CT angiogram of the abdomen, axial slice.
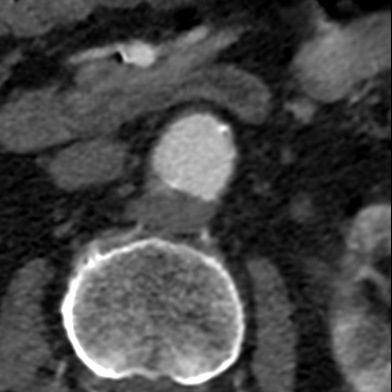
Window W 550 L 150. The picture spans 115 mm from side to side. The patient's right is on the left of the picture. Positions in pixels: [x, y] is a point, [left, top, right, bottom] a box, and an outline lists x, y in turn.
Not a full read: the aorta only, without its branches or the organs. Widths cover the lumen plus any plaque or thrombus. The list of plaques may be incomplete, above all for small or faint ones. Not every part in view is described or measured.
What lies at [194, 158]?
Contrast-filled lumen of the abdominal aorta.
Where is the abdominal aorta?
Outline [194, 110, 204, 110, 229, 128, 232, 169, 220, 190, 216, 211, 202, 225, 179, 230, 165, 225, 151, 211, 146, 188, 153, 172, 155, 149, 171, 126].
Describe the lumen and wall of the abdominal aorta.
Contrast-filled lumen: outline [192, 115, 213, 117, 220, 133, 218, 138, 227, 136, 232, 145, 232, 169, 213, 200, 181, 191, 174, 182, 164, 187, 153, 165, 162, 138, 177, 121], on the anterior side. Non-calcified plaque or thrombus: outline [153, 172, 161, 179, 158, 190, 167, 187, 188, 192, 201, 201, 216, 200, 216, 210, 201, 225, 187, 230, 165, 225, 148, 206, 146, 188], along the posterior wall, near 60 HU. Calcified plaque: [222, 128], on the left anterior side.
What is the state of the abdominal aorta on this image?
Single lumen, without aneurysm or stenosis.
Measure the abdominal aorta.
Short axis about 23 mm (oblique cut).